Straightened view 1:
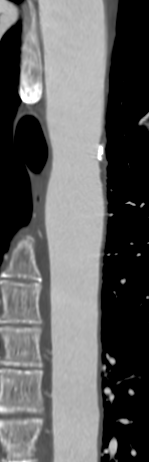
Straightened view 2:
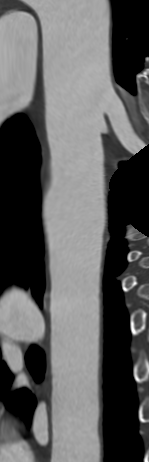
Straightened (curved planar) CT angiogram reformats of the aorta in two planes at right angles.
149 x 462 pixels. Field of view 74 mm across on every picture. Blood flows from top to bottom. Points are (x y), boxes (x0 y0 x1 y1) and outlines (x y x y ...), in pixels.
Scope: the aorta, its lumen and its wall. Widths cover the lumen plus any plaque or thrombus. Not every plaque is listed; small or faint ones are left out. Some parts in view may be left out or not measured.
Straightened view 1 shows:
Aorta from the ascending part to the descending thoracic part outline (38 0 102 0 104 7 106 53 100 132 104 150 98 160 104 210 96 295 95 392 98 410 96 461 54 461 50 296 52 282 45 222 46 194 53 166 53 151 46 118 45 53): no aneurysm, dissection or stenosis, up to about 32 mm wide on this picture. Calcified plaque: (100 151).
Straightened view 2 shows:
Aorta from the ascending part to the descending thoracic part outline (21 0 107 0 108 4 110 83 126 115 113 125 107 119 107 129 100 137 105 219 97 301 98 461 52 461 51 458 52 282 50 246 43 215 51 151 45 119 41 22 35 10): not aneurysmal, dissected or narrowed, greatest width here about 34 mm.
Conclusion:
No aneurysm, dissection or stenosis here. Atherosclerosis, with aortic wall calcification.